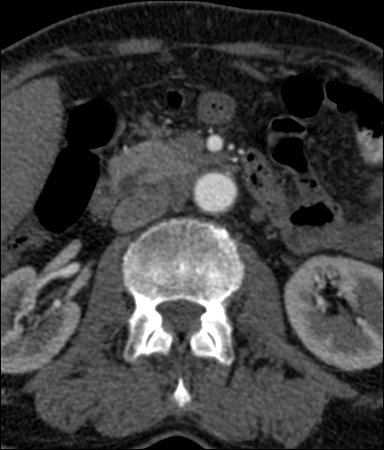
Axial CT angiogram image of the abdomen.
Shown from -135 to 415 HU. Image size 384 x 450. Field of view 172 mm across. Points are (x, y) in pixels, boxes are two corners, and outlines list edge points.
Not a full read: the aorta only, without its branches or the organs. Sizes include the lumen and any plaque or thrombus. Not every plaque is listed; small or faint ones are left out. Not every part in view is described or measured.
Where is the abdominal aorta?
Outline (211, 170) (229, 173) (239, 188) (236, 204) (221, 215) (204, 212) (194, 197) (195, 183) (204, 173).
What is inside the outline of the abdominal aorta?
Lumen: (214, 192).
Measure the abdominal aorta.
Measuring 21 by 20 mm.
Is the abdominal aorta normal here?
Not aneurysmal, dissected or narrowed.